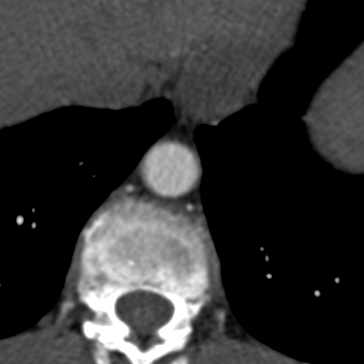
Axial CT angiography image of the aorta.
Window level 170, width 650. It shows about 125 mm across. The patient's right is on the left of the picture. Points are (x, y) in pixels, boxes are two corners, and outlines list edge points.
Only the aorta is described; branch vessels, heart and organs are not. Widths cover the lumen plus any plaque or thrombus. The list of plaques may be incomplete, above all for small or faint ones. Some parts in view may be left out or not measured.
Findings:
Aorta outline (165, 142) (175, 142) (187, 148) (197, 164) (197, 178) (177, 196) (157, 194) (143, 176) (145, 156) (157, 144): no aneurysm, dissection or stenosis, measuring 19 by 19 mm. Contrast-filled lumen: about 280 HU.
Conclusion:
No aneurysm, dissection or stenosis here.